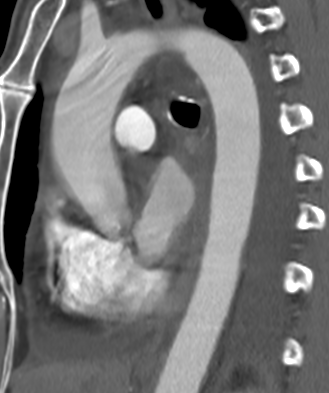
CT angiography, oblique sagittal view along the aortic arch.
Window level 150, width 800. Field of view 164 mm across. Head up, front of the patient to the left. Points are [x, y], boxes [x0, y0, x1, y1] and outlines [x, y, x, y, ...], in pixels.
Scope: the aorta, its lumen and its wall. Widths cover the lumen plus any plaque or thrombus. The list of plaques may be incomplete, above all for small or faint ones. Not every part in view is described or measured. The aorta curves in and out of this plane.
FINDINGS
Aorta from the ascending part to the arch outline [98, 27, 105, 39, 143, 32, 157, 42, 132, 70, 108, 124, 106, 145, 111, 147, 116, 176, 124, 189, 121, 208, 83, 206, 67, 190, 66, 174, 56, 165, 58, 157, 52, 150, 56, 148, 51, 134, 57, 97, 84, 37]: normal, greatest width here about 27 mm.
Aorta from the arch to the diaphragm outline [189, 31, 220, 39, 242, 59, 255, 93, 259, 140, 248, 222, 238, 252, 231, 295, 209, 352, 211, 355, 194, 392, 157, 392, 201, 277, 210, 235, 218, 158, 212, 97, 186, 52, 173, 44, 173, 35]: unremarkable, up to about 22 mm wide on this picture.
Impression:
Normal aorta here.